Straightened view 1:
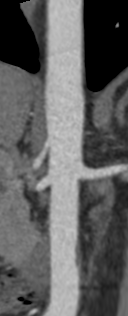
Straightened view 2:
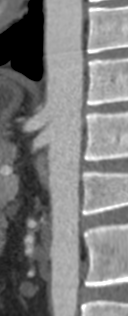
Straightened (curved planar) CT angiography reformats of the aorta in two planes at right angles.
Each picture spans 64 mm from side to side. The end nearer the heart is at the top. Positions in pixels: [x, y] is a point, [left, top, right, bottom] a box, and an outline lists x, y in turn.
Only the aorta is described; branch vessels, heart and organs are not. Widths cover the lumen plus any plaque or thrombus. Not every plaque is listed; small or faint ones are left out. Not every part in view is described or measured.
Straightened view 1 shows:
Aorta from the diaphragm to the abdominal part: [45, 0, 85, 315]
- finding: normal
- size: up to about 18 mm wide on this picture
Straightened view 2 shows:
Aorta from the diaphragm to the abdominal part: [37, 0, 82, 315]
- finding: unremarkable
- size: up to about 18 mm wide on this picture
Conclusion:
Normal aorta here.